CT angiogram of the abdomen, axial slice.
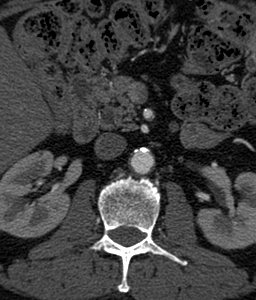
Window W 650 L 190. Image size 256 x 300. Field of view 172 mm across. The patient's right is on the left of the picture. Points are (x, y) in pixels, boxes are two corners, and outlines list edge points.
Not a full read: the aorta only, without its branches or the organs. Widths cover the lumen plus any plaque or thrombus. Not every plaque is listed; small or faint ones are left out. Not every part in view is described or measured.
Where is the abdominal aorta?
(132, 148)-(152, 172).
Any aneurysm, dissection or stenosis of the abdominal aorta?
Not aneurysmal, dissected or narrowed.
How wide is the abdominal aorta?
Measuring 17 by 14 mm.
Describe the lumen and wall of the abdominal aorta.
Contrast-filled lumen: about 280 HU. Calcified plaque: (136, 151), on the right anterior side; (143, 149), along the anterior wall.